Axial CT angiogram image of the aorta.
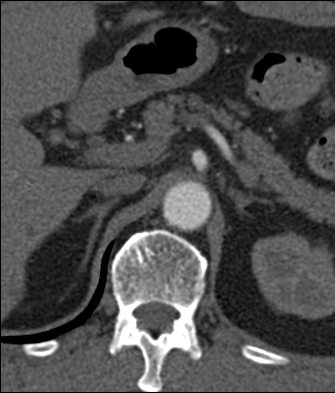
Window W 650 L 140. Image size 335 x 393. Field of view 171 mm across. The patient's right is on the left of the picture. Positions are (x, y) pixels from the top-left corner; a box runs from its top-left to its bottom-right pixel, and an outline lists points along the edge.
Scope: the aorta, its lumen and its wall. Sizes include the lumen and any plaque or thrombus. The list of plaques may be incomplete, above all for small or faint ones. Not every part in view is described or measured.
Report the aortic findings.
Aorta (164, 182)-(209, 228): not aneurysmal, dissected or narrowed, measuring 24 by 24 mm.